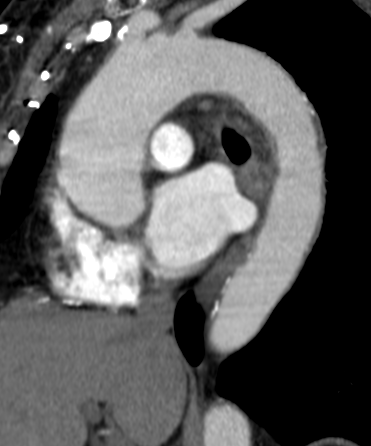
Oblique sagittal (candy-cane) CT angiogram reformat of the thoracic aorta.
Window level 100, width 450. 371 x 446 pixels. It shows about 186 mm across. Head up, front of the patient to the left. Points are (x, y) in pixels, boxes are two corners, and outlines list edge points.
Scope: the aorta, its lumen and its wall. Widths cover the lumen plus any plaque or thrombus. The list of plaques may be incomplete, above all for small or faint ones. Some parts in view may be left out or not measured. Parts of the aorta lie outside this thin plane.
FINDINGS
Aorta from the ascending part to the descending thoracic part (58, 28)-(327, 358): mild dilatation in the ascending part and in the arch, greatest width here about 42 mm. Non-calcified plaque or thrombus: outline (207, 348) (220, 348) (222, 351) (235, 348) (236, 353) (229, 357) (213, 357) (206, 352); outline (273, 138) (277, 144) (280, 169) (275, 181) (272, 176); outline (314, 112) (316, 118) (323, 119) (325, 126) (327, 189) (324, 191) (323, 201) (320, 199) (322, 174) (319, 166) (321, 160) (315, 149) (315, 132) (309, 115).
Aorta (201, 398)-(248, 445): single lumen, without aneurysm or stenosis, cut off-center by this plane. Non-calcified plaque or thrombus: (210, 406).
Impression:
Mild dilatation of the ascending aorta and aortic arch. Atherosclerosis, with non-calcified plaque or thrombus.